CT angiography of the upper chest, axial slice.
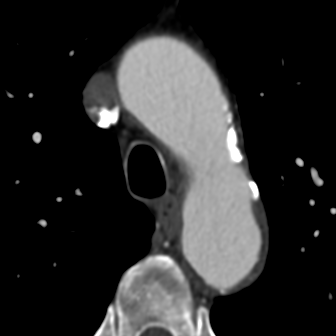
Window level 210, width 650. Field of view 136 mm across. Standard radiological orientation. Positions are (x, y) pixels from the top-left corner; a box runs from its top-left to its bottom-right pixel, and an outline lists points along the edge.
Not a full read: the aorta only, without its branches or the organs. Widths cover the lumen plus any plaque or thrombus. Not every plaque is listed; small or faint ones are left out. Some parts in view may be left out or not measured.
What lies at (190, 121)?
Contrast-filled lumen of the aortic arch.
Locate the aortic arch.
Outline (150, 38) (175, 39) (185, 44) (212, 71) (229, 98) (241, 168) (259, 191) (267, 225) (264, 263) (252, 282) (232, 293) (204, 287) (190, 273) (182, 232) (192, 174) (185, 160) (128, 110) (121, 98) (117, 83) (121, 62) (132, 46).
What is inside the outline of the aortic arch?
Contrast-filled lumen: near 320 HU. Non-calcified wall material: outline (189, 264) (204, 280) (203, 285) (193, 278) (188, 269); outline (252, 201) (262, 205) (262, 215) (267, 225) (264, 263) (252, 282) (235, 288) (258, 260) (260, 250) (260, 230) (251, 212). Calcified plaque: (231, 135); (253, 186).
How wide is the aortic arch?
Seen along its length, about 35 mm in width.
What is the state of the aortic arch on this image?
Mild dilatation; no dissection or stenosis.